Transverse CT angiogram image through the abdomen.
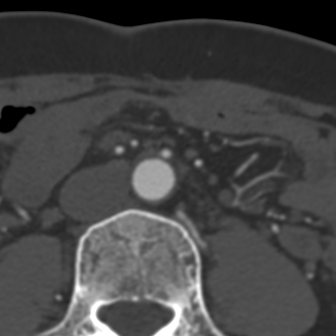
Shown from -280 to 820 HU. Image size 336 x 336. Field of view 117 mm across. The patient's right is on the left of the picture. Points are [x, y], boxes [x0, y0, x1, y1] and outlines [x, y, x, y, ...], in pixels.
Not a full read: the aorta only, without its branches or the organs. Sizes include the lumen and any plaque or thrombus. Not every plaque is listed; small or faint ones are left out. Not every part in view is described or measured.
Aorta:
Abdominal aorta [133, 159, 174, 201]: not aneurysmal, dissected or narrowed, measuring 15 by 15 mm. Patent lumen: near 430 HU.
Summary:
No aneurysm, dissection or stenosis here.